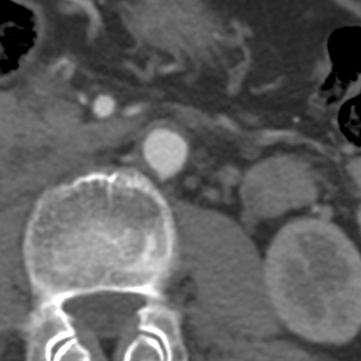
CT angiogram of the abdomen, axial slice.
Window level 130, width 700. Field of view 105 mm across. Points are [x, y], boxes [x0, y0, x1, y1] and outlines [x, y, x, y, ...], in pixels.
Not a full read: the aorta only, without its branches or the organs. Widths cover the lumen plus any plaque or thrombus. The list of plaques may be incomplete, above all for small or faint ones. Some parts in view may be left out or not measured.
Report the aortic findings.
Abdominal aorta [145, 129, 186, 174]: single lumen, without aneurysm or stenosis, about 13 mm across.